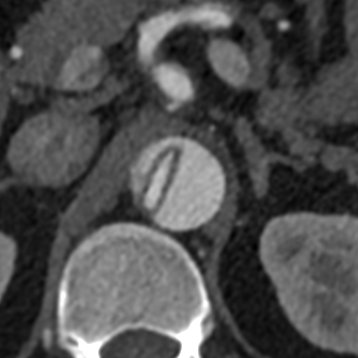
CT angiography of the aorta, axial slice.
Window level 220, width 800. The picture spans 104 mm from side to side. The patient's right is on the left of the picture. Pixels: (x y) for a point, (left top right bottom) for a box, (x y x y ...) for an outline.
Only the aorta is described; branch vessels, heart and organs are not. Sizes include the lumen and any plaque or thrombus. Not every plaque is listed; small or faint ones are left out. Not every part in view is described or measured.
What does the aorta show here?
Aorta outline (167 138 199 145 223 174 223 196 218 208 194 227 165 227 145 205 150 180 141 169 141 157): dissection, 27 x 23 mm. True lumen: (154 190), on the right side, near 400 HU. False lumen: (195 191), near 340 HU.